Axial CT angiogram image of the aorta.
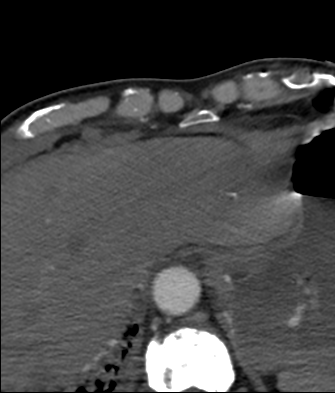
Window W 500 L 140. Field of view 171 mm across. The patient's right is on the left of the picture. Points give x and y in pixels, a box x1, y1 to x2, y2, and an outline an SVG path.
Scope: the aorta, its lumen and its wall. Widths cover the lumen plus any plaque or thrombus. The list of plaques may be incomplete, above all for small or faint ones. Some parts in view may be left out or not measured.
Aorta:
Aorta x1=153 y1=267 x2=198 y2=313: no aneurysm, dissection or stenosis, measuring 24 by 24 mm.
Summary:
No aneurysm, dissection or stenosis here.